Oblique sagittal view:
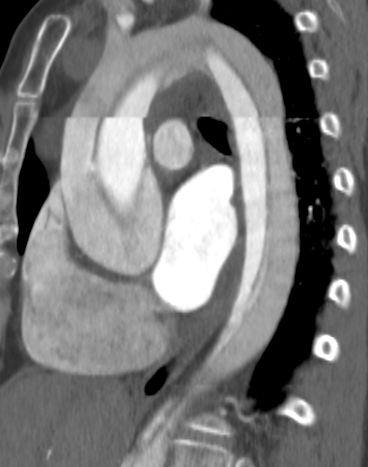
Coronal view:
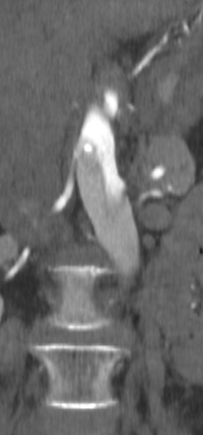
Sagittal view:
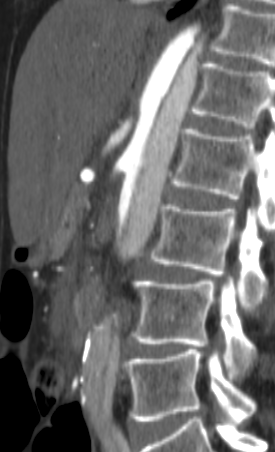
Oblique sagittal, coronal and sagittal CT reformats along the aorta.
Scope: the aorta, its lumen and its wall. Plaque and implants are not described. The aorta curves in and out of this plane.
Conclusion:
Arterial phase. Taken as a whole, the scan shows an untreated aortic dissection.